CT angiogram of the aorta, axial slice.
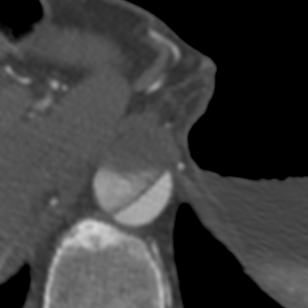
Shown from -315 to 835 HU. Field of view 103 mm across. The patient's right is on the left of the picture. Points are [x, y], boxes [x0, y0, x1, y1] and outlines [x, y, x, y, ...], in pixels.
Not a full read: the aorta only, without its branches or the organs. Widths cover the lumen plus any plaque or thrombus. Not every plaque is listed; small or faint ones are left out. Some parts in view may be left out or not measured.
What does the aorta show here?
[{"segment": "aorta", "location": "[95, 132, 171, 224]", "finding": "dissected, with a true and a false lumen", "size": "measuring 32 by 25 mm", "true lumen": "[146, 207], on the left posterior side, about 430 HU", "false lumen": "[112, 190], on the right posterior side, near 350 HU", "non-calcified plaque or thrombus": "outline [126, 132, 146, 132, 154, 136, 167, 153, 167, 171, 144, 194, 139, 193, 144, 185, 134, 175, 128, 179, 107, 171, 103, 165, 109, 145], on the anterior side"}]